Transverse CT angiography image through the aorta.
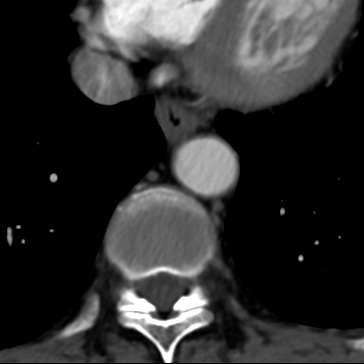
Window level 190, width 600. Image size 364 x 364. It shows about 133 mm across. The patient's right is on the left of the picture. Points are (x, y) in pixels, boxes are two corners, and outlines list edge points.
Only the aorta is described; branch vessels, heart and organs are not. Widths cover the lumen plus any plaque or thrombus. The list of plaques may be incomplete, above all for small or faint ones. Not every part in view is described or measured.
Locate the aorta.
(177, 140)-(235, 194).
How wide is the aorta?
Measuring 22 by 20 mm.
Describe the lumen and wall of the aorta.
Patent lumen: near 290 HU.
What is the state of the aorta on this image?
No aneurysm, dissection or stenosis.